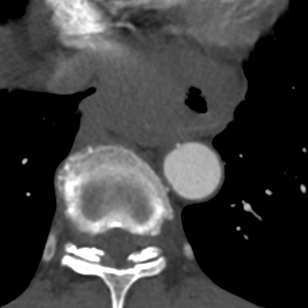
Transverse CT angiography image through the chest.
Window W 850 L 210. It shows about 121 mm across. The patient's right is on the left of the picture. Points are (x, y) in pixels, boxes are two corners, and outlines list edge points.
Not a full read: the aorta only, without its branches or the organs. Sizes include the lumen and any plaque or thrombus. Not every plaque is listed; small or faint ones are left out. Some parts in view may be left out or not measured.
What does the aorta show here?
Descending aorta: (160, 142)-(222, 200)
- finding: no aneurysm, dissection or stenosis
- size: measuring 26 by 22 mm
- patent lumen: about 370 HU